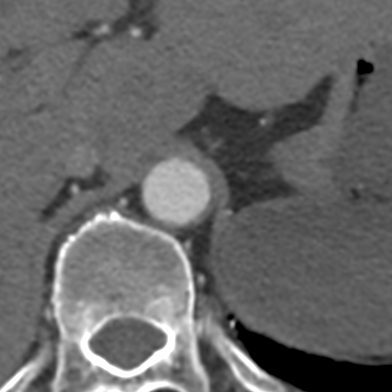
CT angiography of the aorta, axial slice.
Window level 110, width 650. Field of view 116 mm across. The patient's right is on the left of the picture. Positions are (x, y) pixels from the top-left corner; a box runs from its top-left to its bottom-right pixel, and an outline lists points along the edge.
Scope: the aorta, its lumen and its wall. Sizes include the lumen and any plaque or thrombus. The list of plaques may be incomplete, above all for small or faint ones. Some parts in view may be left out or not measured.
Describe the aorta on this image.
[{"segment": "aorta", "location": "(144, 162)-(207, 220)", "finding": "single lumen, without aneurysm or stenosis", "size": "about 18 mm across", "lumen": "about 240 HU"}]